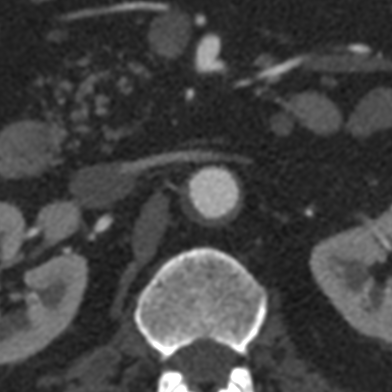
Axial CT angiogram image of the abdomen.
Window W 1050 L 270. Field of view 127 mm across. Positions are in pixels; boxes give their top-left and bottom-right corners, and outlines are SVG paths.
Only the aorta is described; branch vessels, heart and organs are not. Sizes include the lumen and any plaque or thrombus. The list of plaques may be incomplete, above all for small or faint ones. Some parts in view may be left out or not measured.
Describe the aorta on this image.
Abdominal aorta: x1=191 y1=170 x2=236 y2=214
- finding: single lumen, without aneurysm or stenosis
- size: measuring 15 by 15 mm